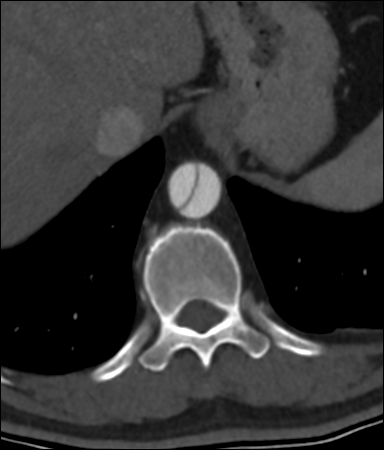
Transverse CT angiogram image through the aorta.
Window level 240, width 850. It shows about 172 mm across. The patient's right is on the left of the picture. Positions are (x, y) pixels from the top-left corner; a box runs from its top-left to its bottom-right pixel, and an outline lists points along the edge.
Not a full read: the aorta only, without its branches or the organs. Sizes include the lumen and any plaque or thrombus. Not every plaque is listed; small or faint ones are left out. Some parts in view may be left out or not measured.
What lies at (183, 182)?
True lumen of the aorta.
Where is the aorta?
(168, 162)-(219, 218).
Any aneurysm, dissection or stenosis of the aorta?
Dissection, with two lumens.
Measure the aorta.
Measuring 25 by 23 mm.
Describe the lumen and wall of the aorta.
True lumen: outline (186, 162) (198, 164) (198, 185) (183, 209) (179, 211) (170, 199) (168, 182) (173, 172), along the right anterior wall. False lumen: outline (200, 167) (211, 169) (218, 177) (219, 197) (216, 205) (208, 213) (200, 218) (188, 218) (182, 215) (182, 211) (200, 184), on the left posterior side, near 400 HU.